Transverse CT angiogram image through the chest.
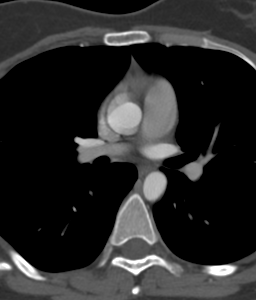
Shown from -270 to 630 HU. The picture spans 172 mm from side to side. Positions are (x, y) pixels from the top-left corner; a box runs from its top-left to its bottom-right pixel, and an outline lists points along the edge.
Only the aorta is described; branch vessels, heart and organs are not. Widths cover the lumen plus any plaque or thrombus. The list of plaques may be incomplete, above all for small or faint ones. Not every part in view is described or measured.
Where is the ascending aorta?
(108, 103)-(140, 133).
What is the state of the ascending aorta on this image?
Normal.
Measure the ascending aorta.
Measuring 23 by 21 mm.
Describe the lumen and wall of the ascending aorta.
Patent lumen: near 380 HU.
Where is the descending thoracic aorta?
(143, 172)-(165, 199).
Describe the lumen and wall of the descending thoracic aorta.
Patent lumen: near 360 HU.
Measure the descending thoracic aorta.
Short axis about 14 mm (oblique cut).
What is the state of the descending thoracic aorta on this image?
Unremarkable.